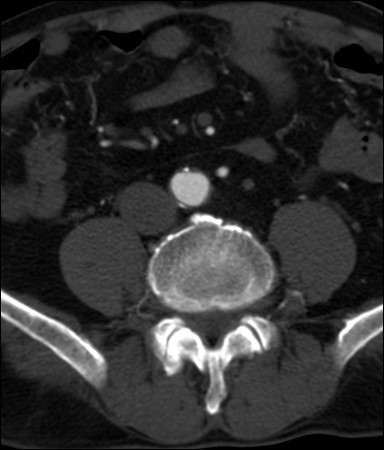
Transverse CT angiography image through the abdomen.
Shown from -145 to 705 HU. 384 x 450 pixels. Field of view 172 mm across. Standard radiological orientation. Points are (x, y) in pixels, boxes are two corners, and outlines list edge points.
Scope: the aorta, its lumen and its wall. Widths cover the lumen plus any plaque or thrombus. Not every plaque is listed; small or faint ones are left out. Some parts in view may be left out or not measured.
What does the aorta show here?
[{"segment": "abdominal aorta", "location": "(171, 167)-(210, 206)", "finding": "no aneurysm, dissection or stenosis", "size": "about 18 mm across", "contrast-filled lumen": "outline (186, 171) (199, 173) (207, 180) (206, 195) (199, 204) (181, 201) (171, 188) (173, 177) (180, 173) (181, 179) (182, 173), near 440 HU"}]